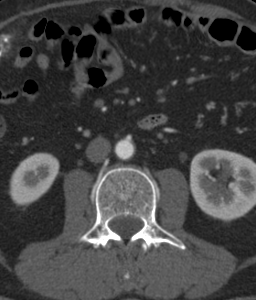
Transverse CT angiogram image through the abdomen.
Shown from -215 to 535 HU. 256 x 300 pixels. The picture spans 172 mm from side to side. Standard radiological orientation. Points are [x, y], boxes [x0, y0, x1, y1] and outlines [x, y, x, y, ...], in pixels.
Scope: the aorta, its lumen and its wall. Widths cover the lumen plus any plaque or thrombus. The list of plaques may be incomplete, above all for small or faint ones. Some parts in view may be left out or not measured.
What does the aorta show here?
Abdominal aorta: outline [123, 140, 127, 140, 132, 145, 132, 153, 126, 158, 120, 157, 116, 152, 117, 144]
- finding: unremarkable
- size: measuring 13 by 11 mm